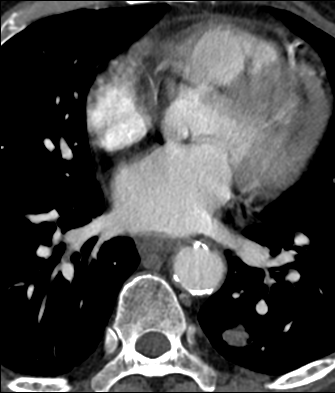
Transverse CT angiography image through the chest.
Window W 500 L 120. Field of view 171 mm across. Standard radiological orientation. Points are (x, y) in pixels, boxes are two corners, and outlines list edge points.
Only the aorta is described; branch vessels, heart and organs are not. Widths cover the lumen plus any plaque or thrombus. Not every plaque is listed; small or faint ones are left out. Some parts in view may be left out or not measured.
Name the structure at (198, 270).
Contrast-filled lumen of the descending aorta.
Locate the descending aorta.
Outline (194, 242) (206, 244) (222, 264) (220, 277) (210, 294) (191, 295) (173, 277) (178, 253).
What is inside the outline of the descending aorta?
Contrast-filled lumen: about 240 HU. Calcified plaque: (176, 278), along the right posterior wall; (193, 292), along the posterior wall; (197, 244), on the anterior side.
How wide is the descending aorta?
27 x 25 mm.
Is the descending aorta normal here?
No aneurysm, dissection or stenosis.